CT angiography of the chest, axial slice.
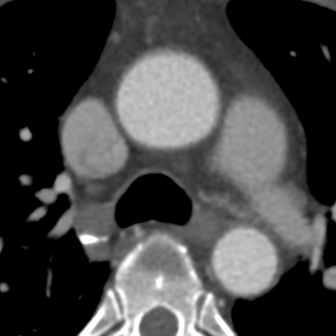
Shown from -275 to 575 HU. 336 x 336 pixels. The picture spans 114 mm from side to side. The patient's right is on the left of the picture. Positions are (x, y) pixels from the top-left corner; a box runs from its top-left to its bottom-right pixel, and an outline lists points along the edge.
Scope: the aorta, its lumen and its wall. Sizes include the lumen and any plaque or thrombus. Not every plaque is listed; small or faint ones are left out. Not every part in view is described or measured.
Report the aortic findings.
Ascending aorta outline (160, 53) (195, 59) (208, 72) (216, 88) (214, 125) (200, 139) (180, 147) (149, 147) (137, 141) (120, 122) (116, 110) (118, 89) (128, 71) (144, 57): single lumen, without aneurysm or stenosis, about 33 mm across.
Descending aorta outline (237, 227) (256, 229) (274, 247) (276, 271) (270, 283) (256, 293) (233, 293) (213, 270) (213, 249) (217, 241): unremarkable, measuring 23 by 22 mm.